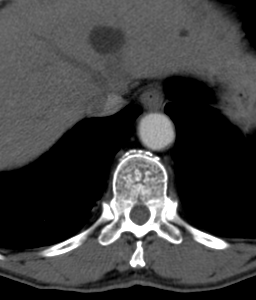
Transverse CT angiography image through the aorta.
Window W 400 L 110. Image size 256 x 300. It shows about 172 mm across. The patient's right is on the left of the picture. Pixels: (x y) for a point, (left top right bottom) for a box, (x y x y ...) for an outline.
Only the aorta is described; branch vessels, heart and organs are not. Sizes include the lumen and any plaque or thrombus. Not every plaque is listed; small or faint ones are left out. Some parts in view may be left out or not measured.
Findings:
Aorta (137 114 175 151): single lumen, without aneurysm or stenosis, 28 x 24 mm. Contrast-filled lumen: near 180 HU. Non-calcified plaque or thrombus: outline (174 136 174 142 168 149 163 151 156 150 171 142), on the left posterior side, about 30 HU.
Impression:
No aneurysm, dissection or stenosis here. Atherosclerosis, with non-calcified plaque or thrombus.